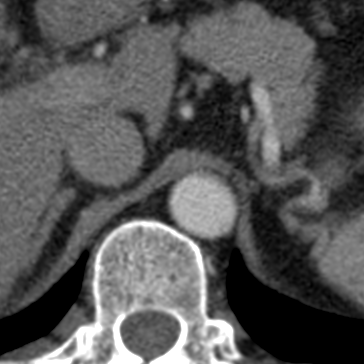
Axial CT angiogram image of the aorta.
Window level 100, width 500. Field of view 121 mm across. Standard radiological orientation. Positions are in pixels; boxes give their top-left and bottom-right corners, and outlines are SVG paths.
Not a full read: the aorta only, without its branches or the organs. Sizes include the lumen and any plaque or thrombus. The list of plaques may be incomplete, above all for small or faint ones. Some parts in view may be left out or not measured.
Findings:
Aorta x1=172 y1=175 x2=233 y2=236: no aneurysm, dissection or stenosis, measuring 22 by 19 mm.
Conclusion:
No aneurysm, dissection or stenosis here.